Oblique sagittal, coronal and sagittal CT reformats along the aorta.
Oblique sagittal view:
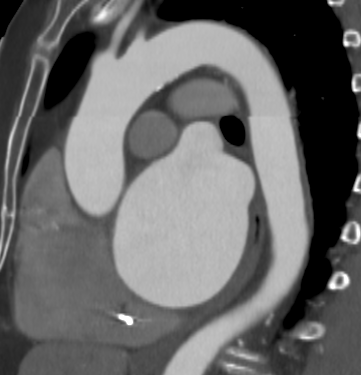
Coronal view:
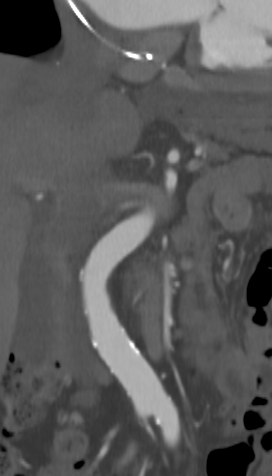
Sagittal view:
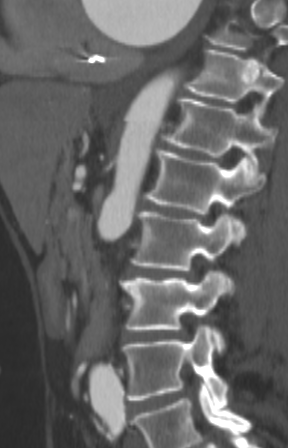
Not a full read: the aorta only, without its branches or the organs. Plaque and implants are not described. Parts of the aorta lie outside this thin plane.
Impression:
Contrast-enhanced, arterial phase. The aortic blood measures about 490 HU. No aneurysm or dissection; normal aorta or age-related change in a patient over 70.